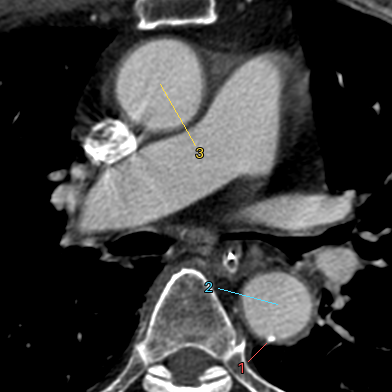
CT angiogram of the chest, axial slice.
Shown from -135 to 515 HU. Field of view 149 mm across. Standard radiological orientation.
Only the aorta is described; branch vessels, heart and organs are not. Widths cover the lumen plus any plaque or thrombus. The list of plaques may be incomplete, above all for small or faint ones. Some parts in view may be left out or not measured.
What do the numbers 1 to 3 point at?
1. Wall calcification in the descending thoracic aorta.
2. Contrast-filled lumen of the descending thoracic aorta.
3. Contrast-filled lumen of the proximal ascending aorta.
No aneurysm, dissection or stenosis here. Atherosclerosis, with calcified and non-calcified wall material.